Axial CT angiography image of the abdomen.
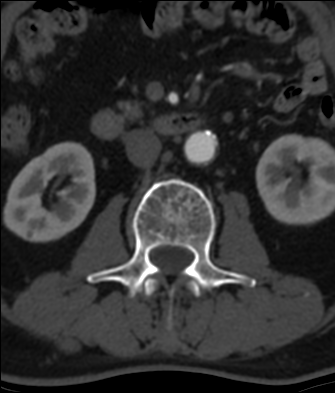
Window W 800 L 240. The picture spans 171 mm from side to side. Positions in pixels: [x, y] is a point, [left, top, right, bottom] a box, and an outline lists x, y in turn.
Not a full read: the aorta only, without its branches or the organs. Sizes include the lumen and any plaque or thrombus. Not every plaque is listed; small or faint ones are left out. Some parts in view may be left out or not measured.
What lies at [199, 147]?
Lumen of the abdominal aorta.
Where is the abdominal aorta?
[186, 132, 213, 160].
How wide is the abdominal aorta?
Measuring 16 by 14 mm.
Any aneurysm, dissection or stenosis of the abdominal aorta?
Not aneurysmal, dissected or narrowed.
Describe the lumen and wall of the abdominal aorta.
Lumen: near 370 HU.